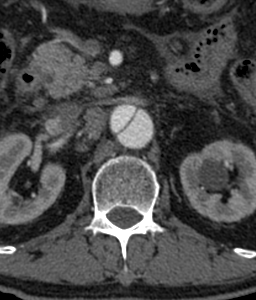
CT angiogram of the aorta, axial slice.
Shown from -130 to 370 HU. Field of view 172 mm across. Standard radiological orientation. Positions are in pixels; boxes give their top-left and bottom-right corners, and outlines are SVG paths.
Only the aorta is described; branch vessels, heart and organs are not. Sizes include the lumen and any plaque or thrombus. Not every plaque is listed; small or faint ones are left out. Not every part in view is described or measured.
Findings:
Aorta x1=110 y1=104 x2=153 y2=148: dissection, with two lumens, measuring 32 by 26 mm. True lumen: outline M124 104L134 105L137 111L131 118L132 119L128 121L129 123L125 129L117 134L110 127V116L116 107Z, on the right anterior side. False lumen: outline M139 109H142L149 116L153 133L151 138L143 146L140 148H131L123 145L118 140L117 136L126 129Z, along the left posterior wall, about 230 HU.
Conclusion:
Dissection of the aorta.